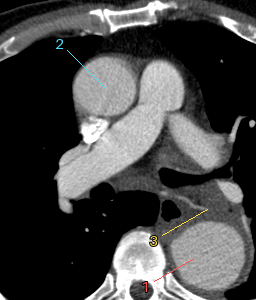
Transverse CT angiography image through the chest.
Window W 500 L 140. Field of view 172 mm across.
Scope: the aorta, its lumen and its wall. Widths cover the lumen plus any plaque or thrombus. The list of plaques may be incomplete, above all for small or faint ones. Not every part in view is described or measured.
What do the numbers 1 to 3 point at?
1. Lumen of the descending thoracic aorta.
2. Lumen of the ascending aorta.
3. Non-calcified wall material in the descending thoracic aorta.
Mild dilatation of the ascending aorta. Aneurysm of the descending thoracic aorta. Non-calcified plaque or thrombus.